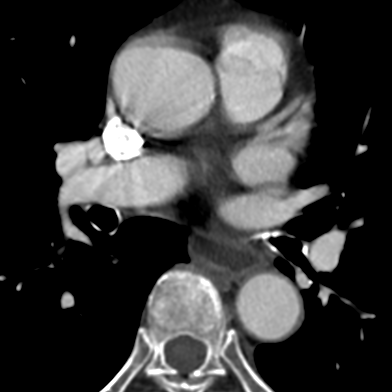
Transverse CT angiogram image through the chest.
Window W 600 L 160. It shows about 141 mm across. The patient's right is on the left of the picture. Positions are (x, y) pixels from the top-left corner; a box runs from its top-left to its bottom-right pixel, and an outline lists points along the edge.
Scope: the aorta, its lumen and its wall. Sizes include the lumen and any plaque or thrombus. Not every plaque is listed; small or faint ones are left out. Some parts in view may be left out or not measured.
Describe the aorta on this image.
[{"segment": "proximal ascending aorta", "location": "(113, 36)-(217, 129)", "finding": "single lumen, without aneurysm or stenosis", "size": "diameter about 34 mm"},
{"segment": "descending thoracic aorta", "location": "(239, 276)-(297, 338)", "finding": "no aneurysm, dissection or stenosis", "size": "about 22 mm across"}]